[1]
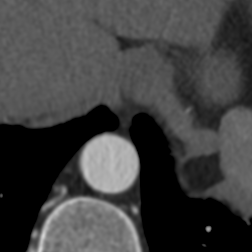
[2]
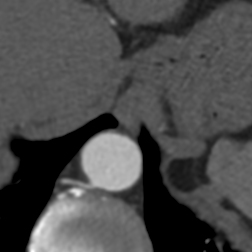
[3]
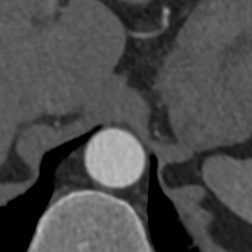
CT angiogram of the aorta, axial stack going downward.
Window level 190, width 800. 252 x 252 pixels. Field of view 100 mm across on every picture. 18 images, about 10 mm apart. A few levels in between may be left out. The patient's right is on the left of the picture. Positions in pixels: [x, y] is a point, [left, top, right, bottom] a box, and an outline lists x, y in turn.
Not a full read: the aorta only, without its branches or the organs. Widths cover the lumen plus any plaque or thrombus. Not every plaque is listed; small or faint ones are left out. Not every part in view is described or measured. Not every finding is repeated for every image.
Image 2. Aorta outline [105, 133, 126, 136, 139, 151, 138, 177, 122, 189, 93, 187, 83, 169, 85, 146, 93, 138]: single lumen, without aneurysm or stenosis, 24 x 23 mm.
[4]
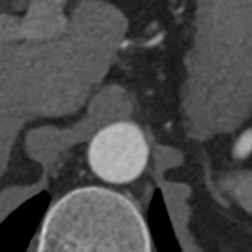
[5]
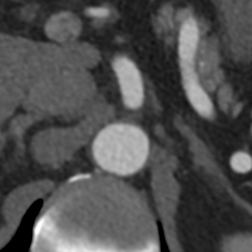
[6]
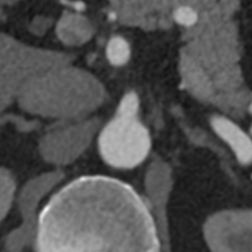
Image 6. Aorta outline [117, 116, 132, 116, 148, 135, 148, 150, 133, 166, 110, 164, 100, 149, 100, 135]: single lumen, without aneurysm or stenosis, diameter about 20 mm.
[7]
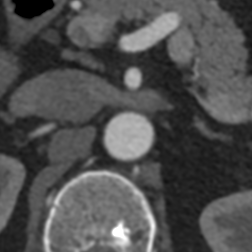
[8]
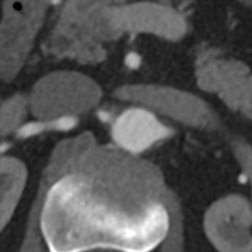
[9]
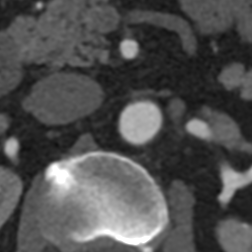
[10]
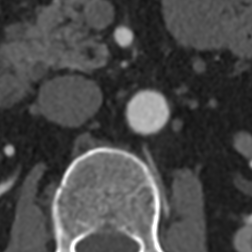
Image 8. Abdominal aorta outline [129, 109, 149, 112, 163, 126, 163, 135, 141, 150, 122, 147, 113, 138, 112, 123]: single lumen, without aneurysm or stenosis, measuring 20 by 16 mm.
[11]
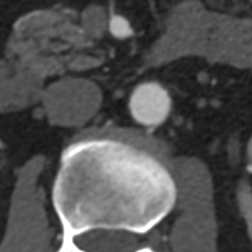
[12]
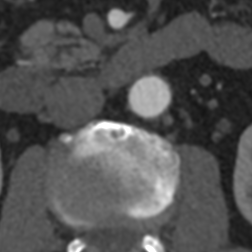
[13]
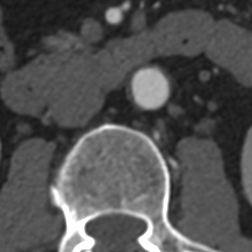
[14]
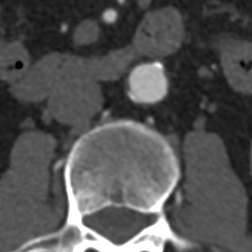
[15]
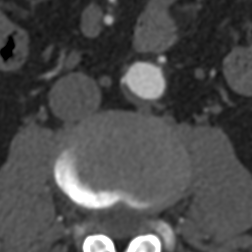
Image 14. Abdominal aorta outline [151, 60, 158, 60, 161, 64, 165, 94, 155, 101, 135, 101, 129, 95, 130, 76, 139, 65, 146, 65]: no aneurysm, dissection or stenosis, 17 x 15 mm. Calcified plaque: [157, 64], on the left anterior side.
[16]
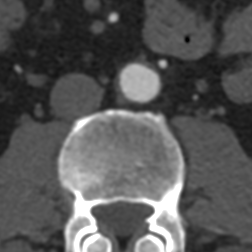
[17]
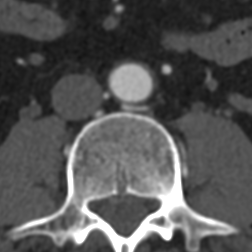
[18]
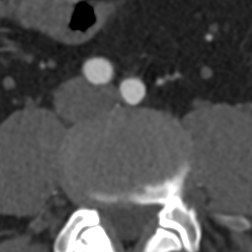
Image 16. Abdominal aorta outline [129, 65, 142, 65, 158, 76, 158, 89, 151, 98, 129, 103, 117, 95, 117, 77]: single lumen, without aneurysm or stenosis, measuring 18 by 15 mm. Non-calcified plaque or thrombus: [119, 90], along the right posterior wall.
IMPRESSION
No aneurysm, dissection or stenosis on these images. Atherosclerosis, with calcified plaque and non-calcified plaque or thrombus.